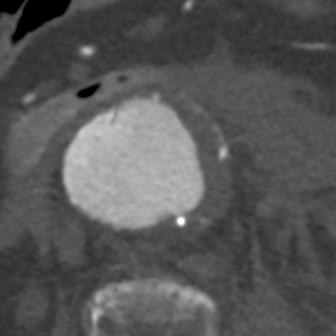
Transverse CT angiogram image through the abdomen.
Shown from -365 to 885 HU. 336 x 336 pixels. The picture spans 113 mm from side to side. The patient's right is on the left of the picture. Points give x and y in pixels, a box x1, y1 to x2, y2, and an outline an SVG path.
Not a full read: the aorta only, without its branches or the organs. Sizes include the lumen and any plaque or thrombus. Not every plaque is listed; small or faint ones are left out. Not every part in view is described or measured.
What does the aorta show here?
Abdominal aorta x1=63 y1=89 x2=231 y2=233: aneurysmal, measuring 58 by 48 mm. Lumen: outline M144 101L177 116L189 131L203 195L188 212L157 215L149 227L133 229L117 223L115 217L92 218L78 206L63 183V155L76 139L93 135L94 122L109 109L115 113Z. Non-calcified plaque or thrombus: outline M157 216H170L178 226L177 231L150 233L149 228L156 223Z, on the posterior side; outline M161 89L177 92L173 99L177 106L189 109L203 120L205 131L215 139L213 151L217 157L231 161L225 191L209 213L196 210L204 195V177L195 151L196 143L178 115L160 104Z, on the left side. Wall calcification: (x=82, y=134), along the right anterior wall; (x=181, y=221), along the left posterior wall.